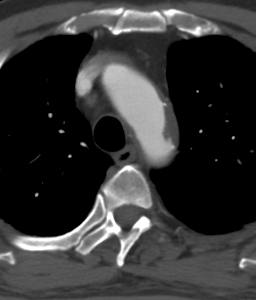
Transverse CT angiogram image through the upper chest.
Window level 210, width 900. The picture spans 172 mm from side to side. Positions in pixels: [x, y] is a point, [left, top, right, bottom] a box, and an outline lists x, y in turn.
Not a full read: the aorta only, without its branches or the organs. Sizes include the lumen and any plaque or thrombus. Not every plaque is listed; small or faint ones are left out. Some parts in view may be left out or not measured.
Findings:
Aortic arch outline [114, 60, 124, 61, 150, 76, 170, 100, 177, 121, 179, 138, 173, 158, 165, 166, 151, 166, 142, 161, 125, 120, 116, 111, 104, 93, 101, 83, 102, 72, 104, 67, 110, 61]: not aneurysmal, dissected or narrowed, cut lengthwise, about 32 mm wide. Patent lumen: outline [112, 63, 126, 66, 147, 80, 154, 88, 161, 101, 164, 115, 162, 136, 166, 141, 170, 140, 172, 148, 162, 159, 153, 160, 147, 155, 134, 129, 121, 115, 108, 93, 102, 78, 104, 68]. Non-calcified wall material: [171, 129], near 20 HU.
Impression:
No aneurysm, dissection or stenosis here. Atherosclerosis, with non-calcified plaque or thrombus.